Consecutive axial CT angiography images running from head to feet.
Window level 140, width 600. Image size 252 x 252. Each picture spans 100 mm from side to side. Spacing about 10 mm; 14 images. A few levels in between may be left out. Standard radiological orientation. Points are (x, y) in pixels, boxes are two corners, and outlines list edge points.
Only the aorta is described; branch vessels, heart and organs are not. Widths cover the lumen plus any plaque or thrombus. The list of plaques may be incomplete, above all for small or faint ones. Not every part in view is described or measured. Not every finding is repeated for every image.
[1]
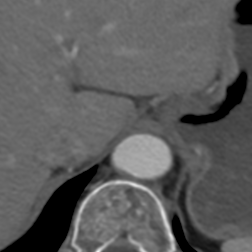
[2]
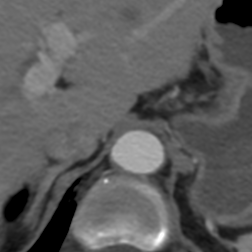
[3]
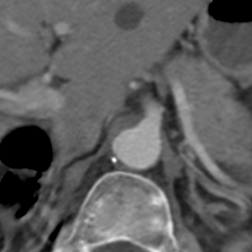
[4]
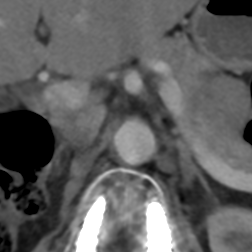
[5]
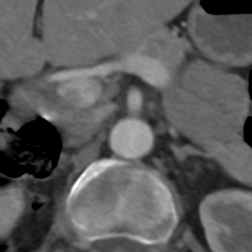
Image 3. Aorta (112, 119)-(160, 167): not aneurysmal, dissected or narrowed, 21 x 17 mm.
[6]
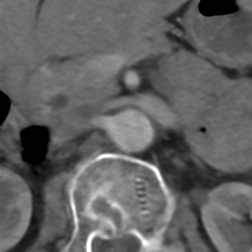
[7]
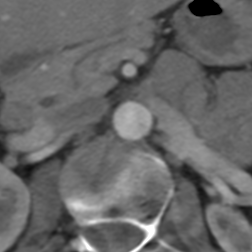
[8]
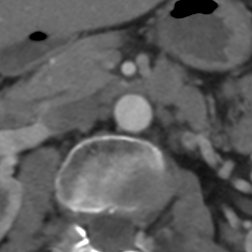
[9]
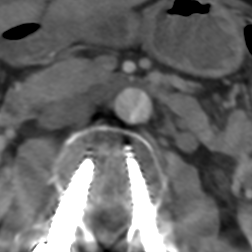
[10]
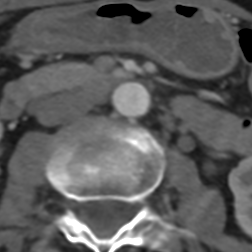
Image 10. Abdominal aorta (114, 82)-(149, 115): not aneurysmal, dissected or narrowed, 15 x 14 mm.
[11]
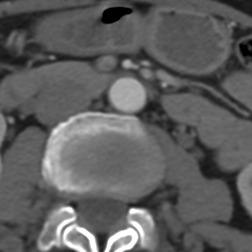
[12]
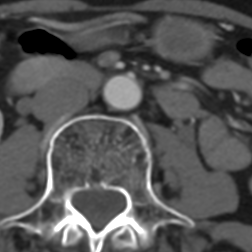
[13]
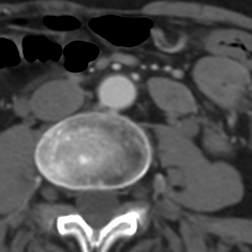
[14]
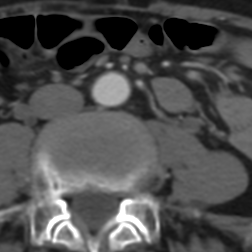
Image 13. Abdominal aorta (99, 77)-(133, 108): not aneurysmal, dissected or narrowed, about 13 mm across.
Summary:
No aneurysm, dissection or stenosis on these images.